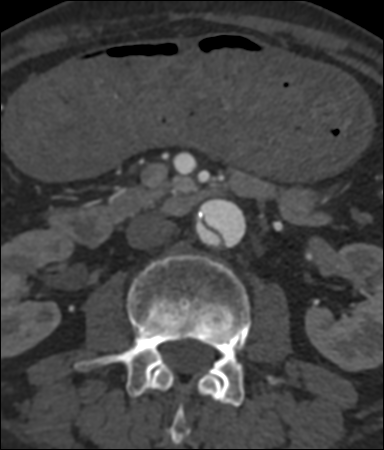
CT angiography of the abdomen, axial slice.
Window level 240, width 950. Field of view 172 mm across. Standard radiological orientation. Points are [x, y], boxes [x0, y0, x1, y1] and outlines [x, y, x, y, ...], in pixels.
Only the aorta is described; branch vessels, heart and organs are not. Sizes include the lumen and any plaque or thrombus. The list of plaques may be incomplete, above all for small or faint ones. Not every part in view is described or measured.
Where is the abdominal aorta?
Outline [210, 200, 230, 201, 242, 213, 243, 233, 233, 245, 207, 243, 200, 238, 197, 232, 198, 213, 201, 206].
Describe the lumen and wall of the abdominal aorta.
True lumen: [207, 236], on the right posterior side, near 360 HU. False lumen: outline [210, 200, 230, 201, 242, 213, 243, 233, 233, 245, 225, 245, 219, 231, 211, 226, 210, 219, 206, 218, 201, 209, 201, 206], along the left anterior wall, near 380 HU. Wall calcification: [200, 214], along the right wall.
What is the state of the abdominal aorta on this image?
Dissection.
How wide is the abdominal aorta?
Diameter about 21 mm.